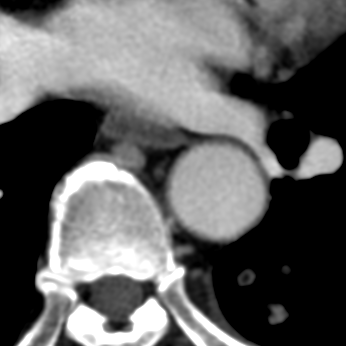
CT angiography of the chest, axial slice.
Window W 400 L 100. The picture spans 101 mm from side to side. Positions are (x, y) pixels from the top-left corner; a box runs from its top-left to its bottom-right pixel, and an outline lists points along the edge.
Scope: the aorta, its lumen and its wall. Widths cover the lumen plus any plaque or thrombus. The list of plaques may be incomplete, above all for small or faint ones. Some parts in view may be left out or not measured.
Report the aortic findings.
Descending thoracic aorta outline (198, 147) (229, 147) (242, 152) (263, 187) (260, 211) (230, 236) (209, 236) (186, 225) (172, 204) (176, 169): single lumen, without aneurysm or stenosis, measuring 27 by 26 mm.